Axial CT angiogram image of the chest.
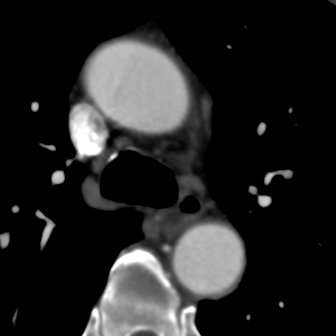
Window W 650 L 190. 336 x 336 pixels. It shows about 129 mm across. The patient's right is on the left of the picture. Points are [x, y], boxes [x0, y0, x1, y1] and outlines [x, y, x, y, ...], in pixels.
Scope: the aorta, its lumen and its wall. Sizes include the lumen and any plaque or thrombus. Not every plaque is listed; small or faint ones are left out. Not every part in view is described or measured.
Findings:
Ascending aorta [87, 41, 187, 131]: single lumen, without aneurysm or stenosis, about 32 mm wide, cut at a slant. Contrast-filled lumen: near 310 HU.
Descending aorta [174, 224, 243, 293]: not aneurysmal, dissected or narrowed, measuring 28 by 26 mm. Contrast-filled lumen: near 310 HU.
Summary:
No aneurysm, dissection or stenosis here.